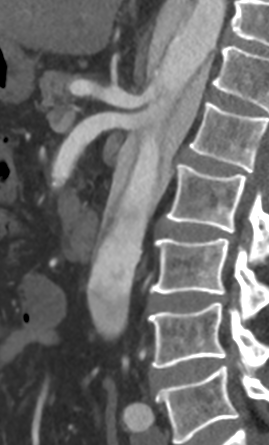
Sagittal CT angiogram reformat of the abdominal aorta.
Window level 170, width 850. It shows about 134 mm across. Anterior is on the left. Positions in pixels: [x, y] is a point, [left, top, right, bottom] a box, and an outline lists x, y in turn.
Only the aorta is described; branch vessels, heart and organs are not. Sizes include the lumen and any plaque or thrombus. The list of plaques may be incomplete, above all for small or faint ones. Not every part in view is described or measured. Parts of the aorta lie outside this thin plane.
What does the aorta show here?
[{"segment": "aorta from the descending thoracic part to the abdominal part", "location": "outline [168, 0, 223, 0, 225, 8, 196, 112, 172, 155, 165, 187, 146, 218, 123, 326, 117, 333, 107, 333, 100, 330, 94, 319, 88, 285, 120, 150, 132, 133, 135, 115, 148, 107, 143, 101, 151, 83, 150, 48, 161, 17, 159, 14]", "finding": "dissection", "size": "greatest width here about 30 mm", "true lumen": "outline [198, 0, 223, 0, 223, 19, 214, 48, 162, 115, 156, 193, 145, 213, 140, 256, 128, 295, 111, 300, 89, 284, 99, 248, 119, 217, 123, 224, 139, 217, 120, 210, 141, 141, 153, 127, 135, 126, 135, 115, 149, 106, 145, 91, 168, 43, 182, 38, 171, 32], about 330 HU", "false lumen": "outline [89, 287, 94, 289, 92, 292, 107, 305, 108, 310, 116, 308, 118, 304, 126, 305, 123, 326, 117, 333, 107, 333, 97, 325, 89, 300]; outline [168, 0, 191, 1, 187, 3, 189, 6, 182, 11, 183, 18, 176, 20, 178, 25, 167, 34, 169, 38, 158, 57, 158, 62, 150, 67, 150, 48, 154, 45, 153, 32, 156, 30, 157, 22, 162, 17, 160, 13]; outline [203, 64, 209, 66, 196, 112, 170, 158, 168, 180, 156, 198, 155, 195, 160, 192, 158, 185, 162, 180, 161, 168, 164, 157, 160, 154, 164, 140, 162, 136, 166, 135, 165, 129, 177, 105, 181, 102, 181, 95, 185, 89, 192, 87, 191, 82, 201, 73]"}]